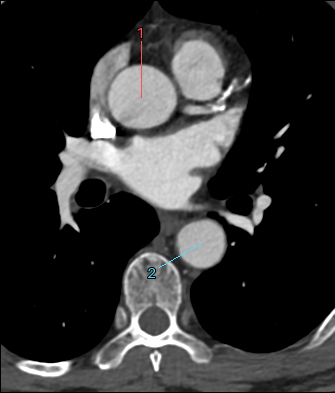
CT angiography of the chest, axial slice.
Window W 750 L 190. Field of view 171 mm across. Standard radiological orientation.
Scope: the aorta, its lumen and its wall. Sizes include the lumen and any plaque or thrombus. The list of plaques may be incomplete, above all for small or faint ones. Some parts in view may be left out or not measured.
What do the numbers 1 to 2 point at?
1. Patent lumen of the proximal ascending aorta.
2. Patent lumen of the descending thoracic aorta.
No aneurysm, dissection or stenosis here.